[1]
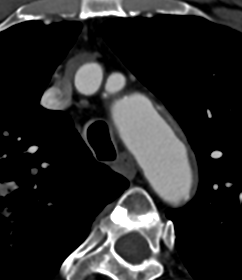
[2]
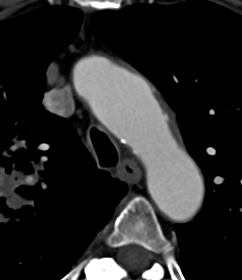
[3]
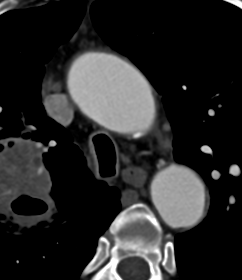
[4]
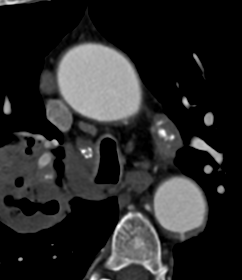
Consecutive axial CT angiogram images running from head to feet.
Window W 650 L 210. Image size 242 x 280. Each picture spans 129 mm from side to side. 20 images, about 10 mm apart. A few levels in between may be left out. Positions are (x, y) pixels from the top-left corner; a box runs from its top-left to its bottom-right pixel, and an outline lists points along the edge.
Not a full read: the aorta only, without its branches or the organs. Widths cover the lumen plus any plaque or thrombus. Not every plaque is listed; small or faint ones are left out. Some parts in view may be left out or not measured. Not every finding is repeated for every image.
Image 3. Ascending aorta outline (87, 53) (105, 53) (114, 56) (131, 66) (147, 83) (153, 100) (153, 117) (141, 136) (133, 136) (127, 131) (110, 129) (99, 123) (87, 115) (72, 97) (69, 88) (71, 67) (77, 59): borderline in width, below aneurysm size; no dissection or stenosis, about 35 mm wide, cut at a slant. Descending thoracic aorta outline (170, 166) (187, 169) (200, 182) (207, 195) (207, 203) (200, 216) (186, 226) (169, 224) (159, 212) (151, 194) (151, 184) (155, 178): no aneurysm, dissection or stenosis, short axis about 28 mm (oblique cut).
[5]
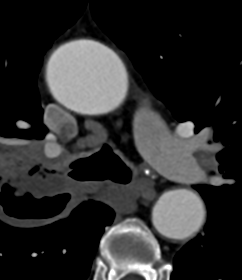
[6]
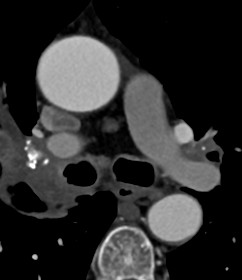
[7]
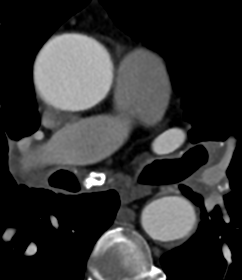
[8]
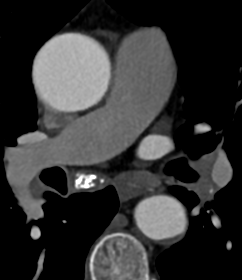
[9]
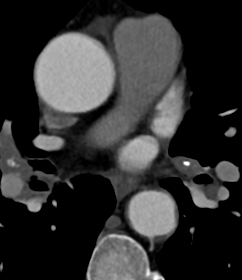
Image 5. Ascending aorta outline (80, 40) (100, 43) (108, 48) (123, 65) (126, 89) (124, 96) (114, 108) (101, 113) (81, 113) (61, 103) (53, 95) (47, 81) (48, 62) (58, 48) (72, 41): mildly dilated, 44 x 38 mm. Descending thoracic aorta outline (175, 190) (190, 191) (198, 198) (202, 206) (202, 219) (199, 226) (184, 237) (169, 237) (161, 233) (154, 224) (155, 205) (165, 193): no aneurysm, dissection or stenosis, diameter about 26 mm.
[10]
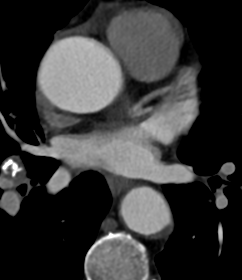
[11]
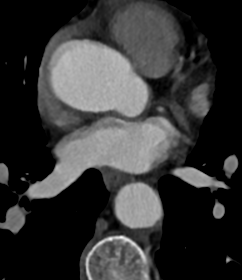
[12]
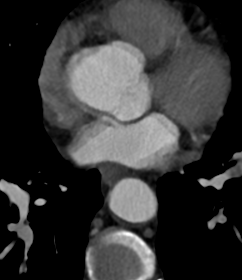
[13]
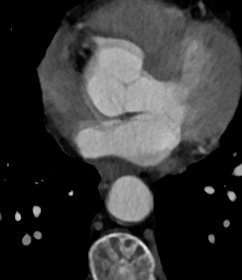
Image 12. Descending thoracic aorta outline (127, 179) (140, 181) (152, 193) (154, 212) (143, 220) (128, 220) (111, 208) (111, 194) (115, 186) (120, 181): no aneurysm, dissection or stenosis, measuring 25 by 22 mm.
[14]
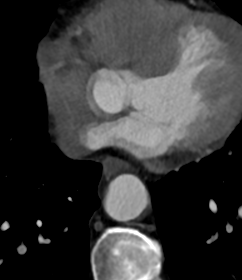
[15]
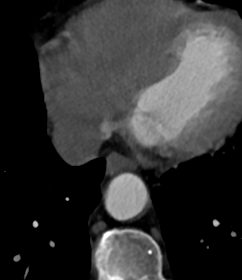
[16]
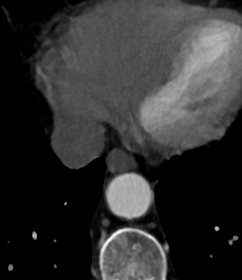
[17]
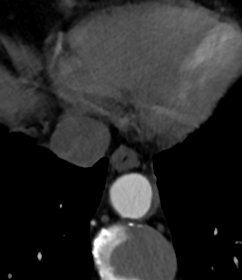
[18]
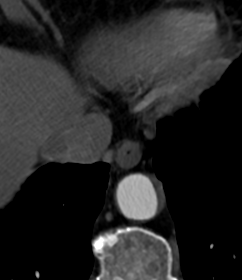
Image 16. Descending thoracic aorta outline (125, 174) (139, 176) (149, 189) (147, 207) (139, 215) (134, 215) (130, 219) (125, 219) (120, 214) (115, 213) (107, 199) (110, 184): not aneurysmal, dissected or narrowed, diameter about 23 mm.
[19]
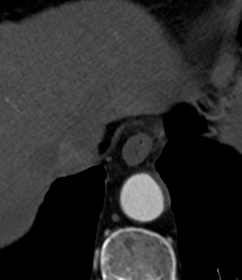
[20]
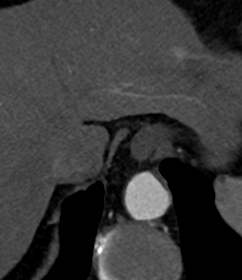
Image 20. Aorta outline (142, 173) (150, 174) (167, 193) (167, 205) (163, 212) (155, 217) (136, 218) (126, 205) (127, 187): not aneurysmal, dissected or narrowed, about 24 mm across.
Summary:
Mild dilatation of the ascending aorta, seen from images 5 to 10. No dissection or stenosis on these images. Atherosclerosis, with calcified plaque and non-calcified plaque or thrombus.